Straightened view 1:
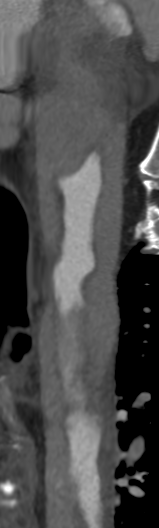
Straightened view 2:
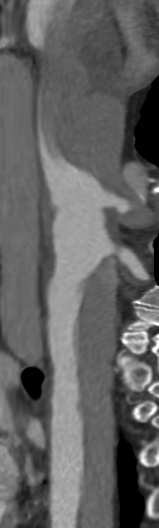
Straightened (curved planar) CT angiogram reformats of the aorta in two planes at right angles.
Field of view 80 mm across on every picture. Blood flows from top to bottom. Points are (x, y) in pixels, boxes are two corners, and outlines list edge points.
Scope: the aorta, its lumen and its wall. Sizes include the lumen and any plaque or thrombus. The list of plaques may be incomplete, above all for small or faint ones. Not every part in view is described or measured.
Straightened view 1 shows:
Aorta from the ascending part to the descending thoracic part (31, 0)-(128, 527): dissection, with two lumens, up to about 44 mm wide on this picture. True lumen: (80, 219), near 370 HU. False lumen: outline (47, 306) (50, 307) (50, 355) (56, 402) (62, 410) (59, 432) (63, 465) (58, 481) (66, 491) (64, 495) (73, 527) (47, 527) (45, 470) (49, 420) (41, 401) (39, 350) (39, 334); (77, 72); outline (109, 415) (114, 422) (111, 449) (113, 527) (109, 527) (107, 521) (108, 485) (103, 467) (104, 451) (108, 440). Non-calcified wall material: outline (87, 355) (90, 356) (91, 364) (88, 367) (90, 372) (86, 375) (87, 378) (91, 380) (96, 376) (95, 386) (99, 385) (101, 376) (104, 375) (106, 379) (105, 408) (108, 419) (106, 424) (103, 424) (101, 415) (87, 407) (90, 391) (82, 380) (81, 372); outline (104, 427) (107, 428) (107, 440) (103, 451) (103, 464) (99, 466) (98, 457); outline (101, 468) (104, 470) (107, 485) (106, 508) (101, 499).
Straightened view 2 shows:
Aorta from the ascending part to the descending thoracic part (26, 0)-(129, 527): dissection, greatest width here about 42 mm. True lumen: (78, 219). False lumen: (80, 79); (98, 344). Non-calcified wall material: (47, 237); (110, 221).
IMPRESSION
Dissection of the ascending aorta, aortic arch and descending aorta. The ascending aorta is involved: Stanford type A.